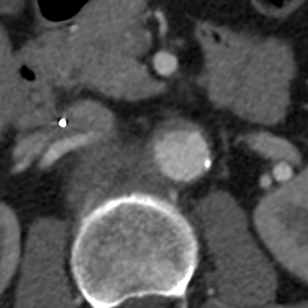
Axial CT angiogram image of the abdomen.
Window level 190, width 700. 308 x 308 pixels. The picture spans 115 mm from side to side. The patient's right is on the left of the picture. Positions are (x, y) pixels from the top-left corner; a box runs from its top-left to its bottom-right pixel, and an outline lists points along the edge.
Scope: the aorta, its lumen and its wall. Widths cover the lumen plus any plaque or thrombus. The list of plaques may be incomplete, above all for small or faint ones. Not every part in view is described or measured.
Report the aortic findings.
[{"segment": "abdominal aorta", "location": "(63, 122)-(210, 208)", "finding": "aneurysmal", "size": "long axis about 58 mm", "patent lumen": "outline (196, 133) (201, 136) (207, 150) (199, 156) (201, 169) (188, 180) (176, 180) (161, 169) (159, 159) (155, 157) (155, 146) (167, 134) (185, 143) (179, 138) (181, 134) (188, 136)", "non-calcified wall material": "(99, 175), near 60 HU", "wall calcification": "(207, 163)"}]